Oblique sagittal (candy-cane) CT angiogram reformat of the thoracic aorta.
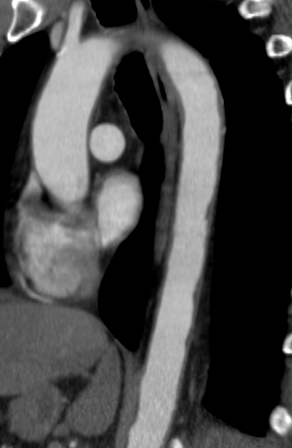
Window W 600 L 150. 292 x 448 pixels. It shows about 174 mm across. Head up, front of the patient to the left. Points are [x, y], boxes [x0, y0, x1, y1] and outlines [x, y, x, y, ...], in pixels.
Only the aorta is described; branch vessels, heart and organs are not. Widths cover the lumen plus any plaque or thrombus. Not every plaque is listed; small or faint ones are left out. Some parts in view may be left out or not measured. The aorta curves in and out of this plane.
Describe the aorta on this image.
Ascending aorta outline [92, 37, 110, 39, 116, 44, 116, 48, 89, 113, 85, 138, 87, 184, 84, 194, 77, 200, 77, 207, 72, 208, 71, 204, 67, 205, 55, 195, 37, 171, 33, 155, 33, 123, 39, 100, 58, 59, 59, 48]: not aneurysmal, dissected or narrowed, up to about 32 mm wide on this picture.
Aorta from the descending thoracic part to the diaphragm outline [169, 41, 197, 56, 212, 77, 223, 131, 215, 162, 219, 174, 193, 290, 198, 308, 185, 337, 163, 442, 159, 447, 128, 447, 168, 274, 165, 259, 172, 249, 167, 246, 174, 240, 169, 228, 178, 203, 175, 182, 184, 159, 183, 102, 161, 52]: not aneurysmal, dissected or narrowed, up to about 23 mm wide on this picture. Non-calcified wall material: [195, 302]; [208, 216].